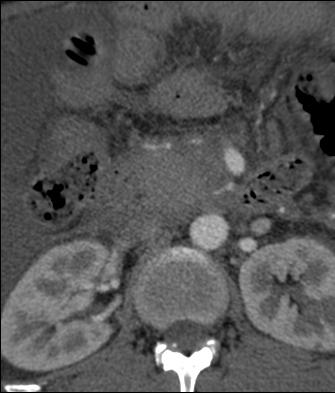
CT angiography of the abdomen, axial slice.
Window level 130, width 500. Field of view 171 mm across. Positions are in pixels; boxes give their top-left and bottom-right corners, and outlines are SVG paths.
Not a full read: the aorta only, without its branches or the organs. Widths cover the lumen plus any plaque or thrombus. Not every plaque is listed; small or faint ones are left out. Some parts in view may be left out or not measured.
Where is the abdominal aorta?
x1=190 y1=214 x2=227 y2=251.
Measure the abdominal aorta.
Diameter about 19 mm.
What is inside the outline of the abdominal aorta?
Contrast-filled lumen: about 200 HU.
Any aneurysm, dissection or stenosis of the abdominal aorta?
Not aneurysmal, dissected or narrowed.